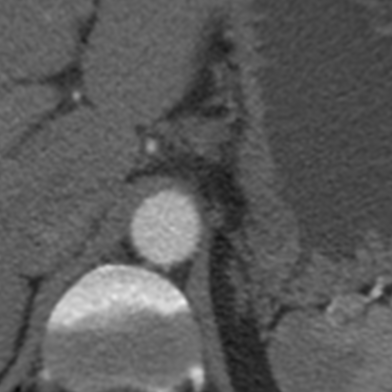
Axial CT angiogram image of the aorta.
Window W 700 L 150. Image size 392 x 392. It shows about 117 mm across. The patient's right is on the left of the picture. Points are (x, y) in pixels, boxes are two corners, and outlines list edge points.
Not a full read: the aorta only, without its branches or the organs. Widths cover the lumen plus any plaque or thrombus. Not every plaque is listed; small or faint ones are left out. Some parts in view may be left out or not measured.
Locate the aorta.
(132, 194)-(198, 264).
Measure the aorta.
Measuring 22 by 20 mm.
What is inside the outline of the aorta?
Patent lumen: near 260 HU.
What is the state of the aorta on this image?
No aneurysm, dissection or stenosis.